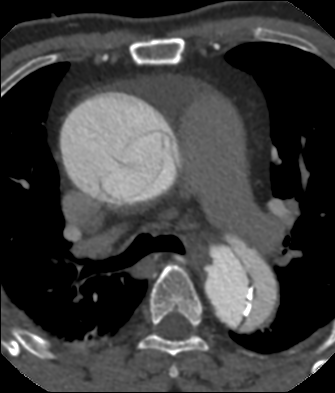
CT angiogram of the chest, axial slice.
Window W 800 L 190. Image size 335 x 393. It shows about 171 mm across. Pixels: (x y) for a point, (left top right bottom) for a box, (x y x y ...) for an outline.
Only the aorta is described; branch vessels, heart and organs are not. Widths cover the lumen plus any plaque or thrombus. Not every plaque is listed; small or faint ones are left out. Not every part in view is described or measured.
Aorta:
Ascending aorta (60 93 180 213): aneurysm with dissection, 66 x 56 mm. True lumen: (144 168), on the left posterior side, near 320 HU. False lumen: outline (106 93 122 93 138 98 159 113 172 131 171 135 167 133 138 135 118 150 106 173 108 202 92 197 73 182 64 164 60 147 62 128 68 115 86 100), along the right anterior wall, near 320 HU. Non-calcified plaque or thrombus: outline (173 184 175 186 171 192 158 205 140 213 120 213 102 205 103 202 118 206 125 203 143 202 164 193), on the posterior side.
Descending thoracic aorta (195 234 275 330): dissection, with two lumens, about 35 mm wide, cut at a slant. True lumen: outline (219 245 227 246 230 249 244 267 248 279 247 292 244 294 245 307 241 311 241 320 234 326 228 325 216 315 215 307 204 288 207 279 207 271 204 268 212 264 210 247), along the right wall. False lumen: outline (235 237 247 248 253 249 262 259 257 266 259 269 255 279 229 248 229 243), on the left anterior side; outline (264 264 268 266 274 279 274 303 265 319 254 325 252 329 242 330 246 319 251 316 249 310 252 304 263 306 262 290 267 286 265 283 267 279 263 274), along the left posterior wall. Non-calcified plaque or thrombus: outline (212 234 225 234 228 244 209 247 211 263 203 268 206 271 206 278 203 279 195 266 195 250 206 237), along the right anterior wall, near 40 HU. Wall calcification: (246 312), along the posterior wall; (249 296), along the left posterior wall.
Impression:
Aneurysm with dissection of the ascending aorta. Dissection of the descending thoracic aorta. Stanford type A dissection, since it involves the ascending aorta. Aortic wall calcification.